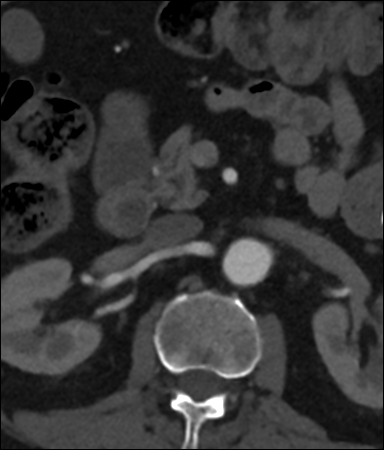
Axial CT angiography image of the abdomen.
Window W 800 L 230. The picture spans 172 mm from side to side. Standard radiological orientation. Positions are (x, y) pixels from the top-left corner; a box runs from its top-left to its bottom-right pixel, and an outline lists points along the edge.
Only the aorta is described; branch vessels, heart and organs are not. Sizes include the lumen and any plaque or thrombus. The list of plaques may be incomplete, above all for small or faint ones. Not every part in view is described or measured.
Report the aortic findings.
Abdominal aorta: (225, 242)-(269, 282)
- finding: not aneurysmal, dissected or narrowed
- size: 21 x 18 mm
- patent lumen: near 330 HU